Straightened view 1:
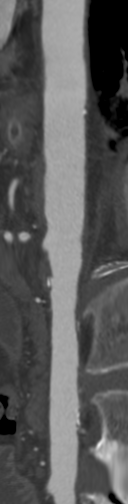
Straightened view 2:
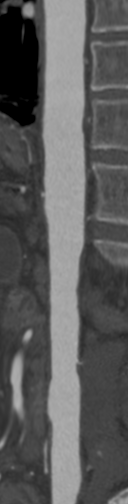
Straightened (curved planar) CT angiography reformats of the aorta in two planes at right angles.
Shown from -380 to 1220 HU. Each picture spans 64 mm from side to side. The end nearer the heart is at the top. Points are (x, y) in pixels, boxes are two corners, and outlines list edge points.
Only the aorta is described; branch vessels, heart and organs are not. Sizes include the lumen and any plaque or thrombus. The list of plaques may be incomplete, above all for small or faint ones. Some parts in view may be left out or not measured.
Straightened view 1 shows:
Aorta from the descending thoracic part to the abdominal part: outline (42, 0) (84, 0) (85, 213) (74, 311) (79, 323) (76, 331) (78, 399) (84, 401) (81, 407) (84, 416) (77, 432) (75, 503) (56, 503) (47, 491) (51, 474) (52, 310) (51, 287) (47, 285) (51, 269) (43, 245) (47, 223) (43, 194) (46, 164) (43, 154)
- finding: single lumen, without aneurysm or stenosis
- size: up to about 22 mm wide on this picture
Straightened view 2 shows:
Aorta from the descending thoracic part to the abdominal part: outline (44, 0) (85, 0) (86, 15) (83, 46) (83, 110) (86, 117) (82, 124) (84, 239) (76, 288) (81, 482) (75, 503) (51, 502) (52, 430) (47, 414) (52, 373) (50, 256) (44, 197) (39, 193) (44, 188) (45, 171) (42, 138)
- finding: single lumen, without aneurysm or stenosis
- size: greatest width here about 21 mm
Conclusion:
No aneurysm, dissection or stenosis here.